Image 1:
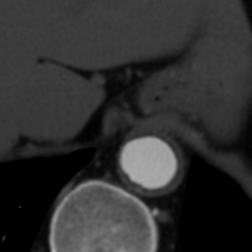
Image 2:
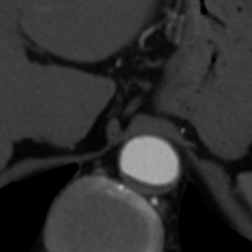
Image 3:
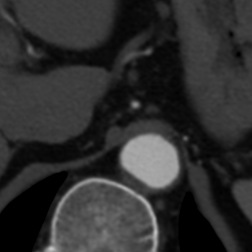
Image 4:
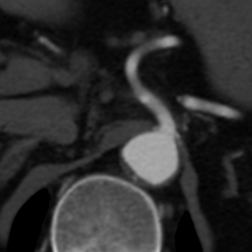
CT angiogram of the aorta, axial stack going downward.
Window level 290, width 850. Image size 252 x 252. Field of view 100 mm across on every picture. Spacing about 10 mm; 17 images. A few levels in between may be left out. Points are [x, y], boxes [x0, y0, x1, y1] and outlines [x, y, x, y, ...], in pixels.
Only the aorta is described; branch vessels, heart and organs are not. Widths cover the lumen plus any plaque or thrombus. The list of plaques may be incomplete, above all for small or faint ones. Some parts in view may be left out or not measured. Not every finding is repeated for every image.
Image 3. Aorta [121, 133, 179, 187]: no aneurysm, dissection or stenosis, about 23 mm across.
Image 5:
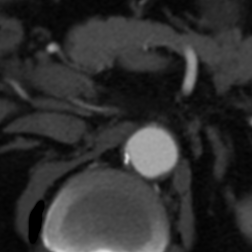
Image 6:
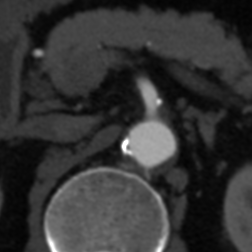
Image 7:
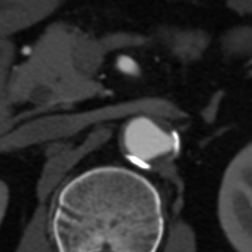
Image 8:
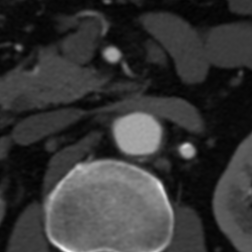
Image 7. Abdominal aorta [119, 116, 181, 166]: single lumen, without aneurysm or stenosis, about 19 mm wide, cut at a slant. Contrast-filled lumen: [145, 136]. Non-calcified wall material: [160, 123], on the left anterior side; [161, 159], on the left posterior side. Calcified plaque: [175, 135], along the left wall.
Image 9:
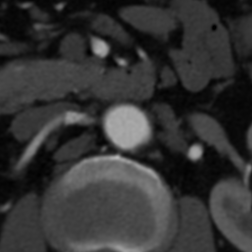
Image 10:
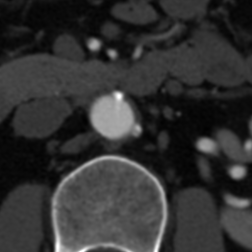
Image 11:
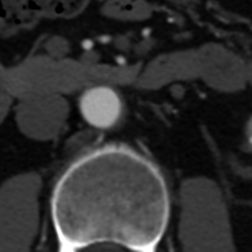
Image 9. Abdominal aorta [104, 104, 150, 149]: no aneurysm, dissection or stenosis, 20 x 17 mm.
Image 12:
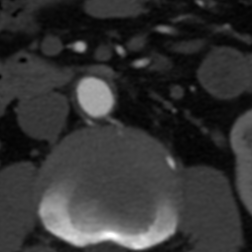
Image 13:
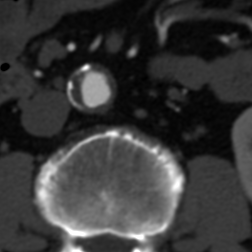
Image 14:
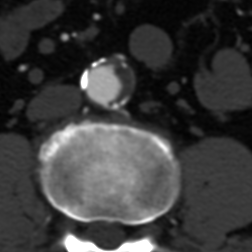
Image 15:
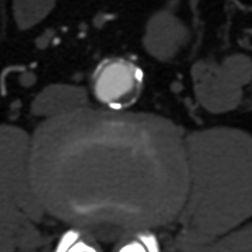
Image 13. Abdominal aorta [69, 64, 115, 110]: wall thickening from plaque or thrombus, without a tight stenosis, diameter about 18 mm. Contrast-filled lumen: [95, 90], 55% of the cross-section. Non-calcified wall material: [79, 76], on the right side; [111, 83], on the left side. Calcified plaque: [86, 67], on the anterior side.
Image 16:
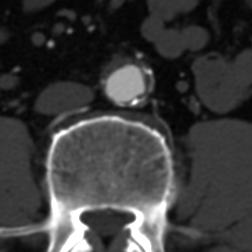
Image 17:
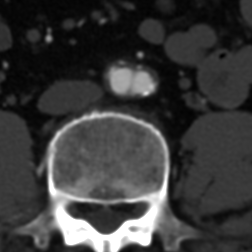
Image 16. Abdominal aorta [102, 58, 154, 103]: not aneurysmal, dissected or narrowed, 21 x 18 mm. Contrast-filled lumen: [126, 82]. Non-calcified wall material: [117, 64], along the anterior wall.
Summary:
Wall thickening (plaque or thrombus) of the abdominal aorta, seen on image 13. Calcified and non-calcified wall material.